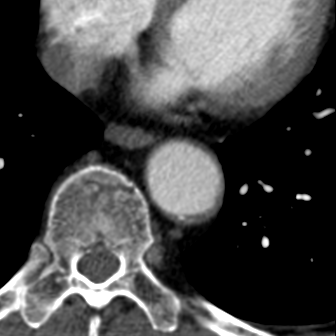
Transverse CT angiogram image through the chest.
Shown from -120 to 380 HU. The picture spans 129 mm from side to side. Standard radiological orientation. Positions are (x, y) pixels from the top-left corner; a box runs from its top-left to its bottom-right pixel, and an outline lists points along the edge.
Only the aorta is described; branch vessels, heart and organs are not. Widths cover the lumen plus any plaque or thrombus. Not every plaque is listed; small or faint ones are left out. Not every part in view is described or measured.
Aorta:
Descending thoracic aorta (148, 143)-(218, 217): single lumen, without aneurysm or stenosis, about 28 mm across. Contrast-filled lumen: near 240 HU.
Impression:
No aneurysm, dissection or stenosis here.